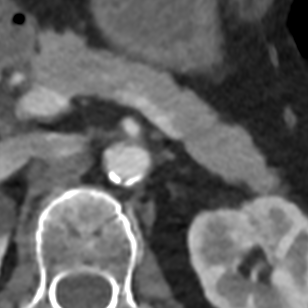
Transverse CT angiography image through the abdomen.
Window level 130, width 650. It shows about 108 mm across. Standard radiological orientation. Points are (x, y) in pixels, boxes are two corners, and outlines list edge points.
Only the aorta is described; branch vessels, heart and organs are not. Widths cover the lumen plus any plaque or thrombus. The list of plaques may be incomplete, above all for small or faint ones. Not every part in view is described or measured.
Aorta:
Abdominal aorta outline (115, 147) (140, 147) (148, 155) (144, 175) (131, 188) (123, 188) (107, 176) (107, 153): no aneurysm, dissection or stenosis, about 15 mm across. Patent lumen: about 290 HU. Wall calcification: (113, 177), on the right posterior side.
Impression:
No aneurysm, dissection or stenosis here. Atherosclerosis, with aortic wall calcification.